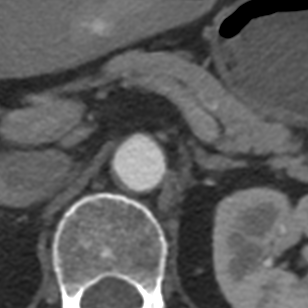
CT angiogram of the abdomen, axial slice.
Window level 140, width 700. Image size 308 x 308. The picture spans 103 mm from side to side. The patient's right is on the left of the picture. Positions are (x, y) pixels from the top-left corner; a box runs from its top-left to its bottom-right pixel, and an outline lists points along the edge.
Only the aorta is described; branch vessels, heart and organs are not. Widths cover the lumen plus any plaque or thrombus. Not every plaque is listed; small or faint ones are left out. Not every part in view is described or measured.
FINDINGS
Abdominal aorta (114, 137)-(164, 188): no aneurysm, dissection or stenosis, 17 x 16 mm.
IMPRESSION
No aneurysm, dissection or stenosis here.